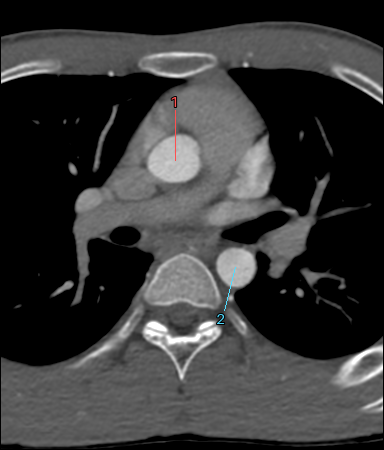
Axial CT angiogram image of the chest.
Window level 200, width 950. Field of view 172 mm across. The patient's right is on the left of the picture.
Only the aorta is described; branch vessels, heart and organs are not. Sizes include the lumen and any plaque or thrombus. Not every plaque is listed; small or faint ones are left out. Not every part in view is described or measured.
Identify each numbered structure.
1. Contrast-filled lumen of the ascending aorta.
2. Contrast-filled lumen of the descending thoracic aorta.
Normal aorta here.